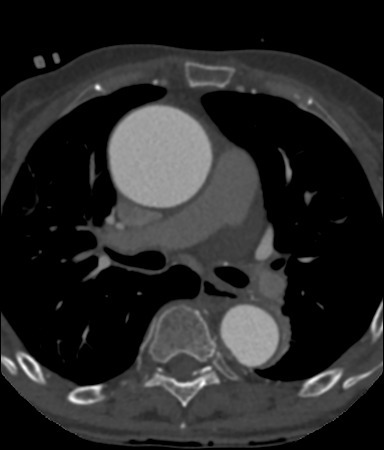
Transverse CT angiography image through the chest.
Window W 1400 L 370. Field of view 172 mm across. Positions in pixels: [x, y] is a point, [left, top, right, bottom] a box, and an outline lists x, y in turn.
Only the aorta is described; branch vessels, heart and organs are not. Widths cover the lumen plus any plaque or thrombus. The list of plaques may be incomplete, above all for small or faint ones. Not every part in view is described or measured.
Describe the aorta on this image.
Ascending aorta: outline [147, 107, 170, 107, 186, 114, 201, 127, 209, 143, 210, 164, 203, 182, 188, 198, 171, 206, 150, 206, 135, 201, 119, 188, 111, 170, 110, 144, 114, 132, 126, 117]
- finding: aneurysmal
- size: diameter about 45 mm
Descending aorta: outline [236, 306, 259, 308, 268, 314, 276, 325, 278, 339, 275, 350, 258, 365, 240, 362, 222, 338, 222, 321]
- finding: no aneurysm, dissection or stenosis
- size: 28 x 24 mm
- contrast-filled lumen: near 560 HU